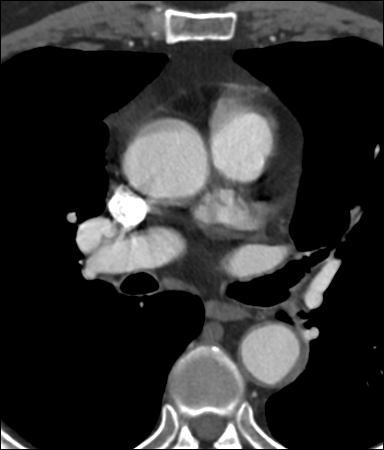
CT angiography of the chest, axial slice.
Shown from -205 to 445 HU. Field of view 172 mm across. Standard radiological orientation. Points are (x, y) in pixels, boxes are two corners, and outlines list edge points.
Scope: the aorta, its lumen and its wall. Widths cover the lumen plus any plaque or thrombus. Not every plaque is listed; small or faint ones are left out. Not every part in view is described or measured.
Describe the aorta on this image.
[{"segment": "proximal ascending aorta", "location": "outline (162, 120) (184, 122) (197, 132) (206, 150) (209, 173) (204, 185) (193, 195) (173, 200) (152, 200) (135, 188) (125, 173) (123, 162) (128, 147) (144, 128)", "finding": "borderline in width, below aneurysm size; no dissection or stenosis", "size": "diameter about 37 mm"},
{"segment": "descending thoracic aorta", "location": "outline (266, 324) (284, 324) (291, 327) (299, 335) (303, 346) (300, 370) (293, 377) (275, 383) (258, 383) (251, 380) (240, 365) (240, 344) (243, 336) (250, 329)", "finding": "not aneurysmal, dissected or narrowed", "size": "diameter about 28 mm", "lumen": "about 260 HU", "non-calcified wall material": "outline (300, 354) (303, 354) (300, 370) (293, 377) (285, 378), on the left posterior side, about 50 HU"}]